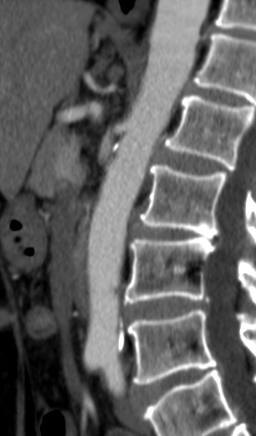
Sagittal CT angiogram reformat of the abdominal aorta.
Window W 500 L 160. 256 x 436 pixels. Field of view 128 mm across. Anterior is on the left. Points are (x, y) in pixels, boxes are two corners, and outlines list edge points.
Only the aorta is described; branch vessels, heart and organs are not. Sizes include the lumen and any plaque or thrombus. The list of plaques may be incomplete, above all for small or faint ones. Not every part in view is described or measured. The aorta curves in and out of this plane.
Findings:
Aorta from the descending thoracic part to the abdominal part outline (159, 0) (208, 0) (208, 16) (133, 204) (117, 296) (122, 375) (105, 376) (125, 380) (107, 381) (114, 385) (103, 389) (101, 370) (84, 360) (91, 295) (84, 248) (103, 170) (125, 136) (122, 124) (142, 88): single lumen, without aneurysm or stenosis, greatest width here about 25 mm. Non-calcified wall material: (105, 385); (118, 291); (198, 45). Wall calcification: (116, 146); (121, 341).
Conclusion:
No aneurysm, dissection or stenosis here. Atherosclerosis, with calcified and non-calcified wall material.